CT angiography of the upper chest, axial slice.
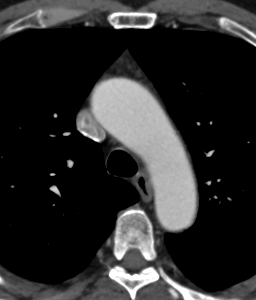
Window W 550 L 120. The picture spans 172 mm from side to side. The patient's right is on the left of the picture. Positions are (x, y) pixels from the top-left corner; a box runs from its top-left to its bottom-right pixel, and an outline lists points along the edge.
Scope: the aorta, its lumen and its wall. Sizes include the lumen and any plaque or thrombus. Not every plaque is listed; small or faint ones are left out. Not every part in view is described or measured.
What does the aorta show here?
Aortic arch: outline (112, 79) (128, 80) (145, 90) (161, 110) (182, 148) (191, 175) (194, 191) (193, 213) (185, 226) (169, 228) (162, 223) (157, 211) (156, 190) (150, 164) (143, 154) (127, 145) (110, 132) (96, 118) (93, 112) (93, 96) (95, 90) (103, 82)
- finding: mild dilatation
- size: seen along its length, about 36 mm in width